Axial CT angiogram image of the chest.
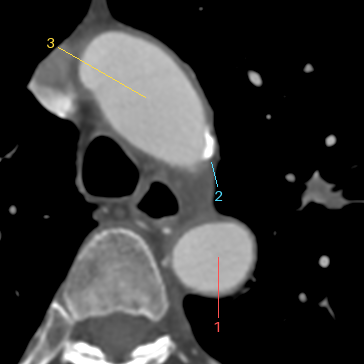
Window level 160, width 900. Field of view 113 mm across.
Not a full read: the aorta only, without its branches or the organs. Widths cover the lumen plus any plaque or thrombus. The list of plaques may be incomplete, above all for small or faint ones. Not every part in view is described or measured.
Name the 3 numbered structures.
1. Patent lumen of the descending thoracic aorta.
2. Wall calcification in the ascending aorta.
3. Patent lumen of the ascending aorta.
No aneurysm, dissection or stenosis here. Atherosclerosis, with aortic wall calcification.